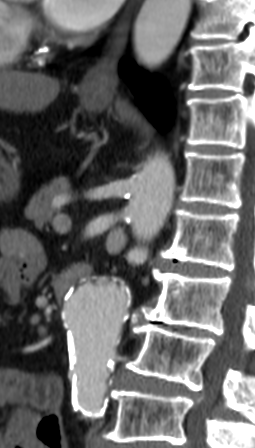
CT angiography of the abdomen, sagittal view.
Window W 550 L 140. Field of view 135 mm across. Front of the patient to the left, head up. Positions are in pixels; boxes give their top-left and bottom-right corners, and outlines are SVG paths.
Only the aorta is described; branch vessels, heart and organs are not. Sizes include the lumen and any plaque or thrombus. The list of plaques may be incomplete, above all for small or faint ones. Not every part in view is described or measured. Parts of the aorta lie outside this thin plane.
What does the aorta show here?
Descending aorta x1=135 y1=0 x2=189 y2=62: no aneurysm, dissection or stenosis, greatest width here about 23 mm.
Abdominal aorta x1=124 y1=156 x2=172 y2=236: not aneurysmal, dissected or narrowed, up to about 23 mm wide on this picture. Wall calcification: (x=127, y=196); (x=128, y=220).
Abdominal aorta x1=62 y1=278 x2=130 y2=408: aneurysm, greatest width here about 32 mm. Contrast-filled lumen: (x=94, y=314), about 230 HU. Non-calcified wall material: (x=95, y=282), about 100 HU. Wall calcification: (x=68, y=295); (x=70, y=347); (x=74, y=398); (x=103, y=408); (x=110, y=363); (x=125, y=317).